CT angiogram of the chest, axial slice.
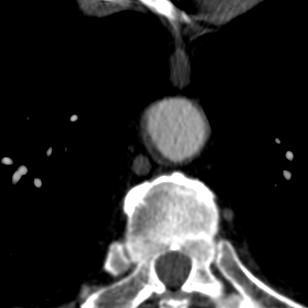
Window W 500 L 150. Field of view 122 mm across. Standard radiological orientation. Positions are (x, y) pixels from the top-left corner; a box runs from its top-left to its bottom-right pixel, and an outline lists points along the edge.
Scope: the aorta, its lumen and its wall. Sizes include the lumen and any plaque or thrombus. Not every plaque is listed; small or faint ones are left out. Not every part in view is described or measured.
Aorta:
Descending thoracic aorta (141, 99)-(210, 166): single lumen, without aneurysm or stenosis, 26 x 25 mm. Patent lumen: outline (171, 99) (190, 103) (203, 123) (203, 139) (196, 151) (181, 159) (165, 156) (148, 127) (152, 109). Non-calcified wall material: outline (146, 114) (149, 115) (147, 127) (162, 154) (172, 160) (188, 157) (186, 163) (177, 166) (162, 163) (145, 146) (141, 130), along the right posterior wall; (207, 132), on the left side.
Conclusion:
No aneurysm, dissection or stenosis here. Atherosclerosis, with non-calcified plaque or thrombus.